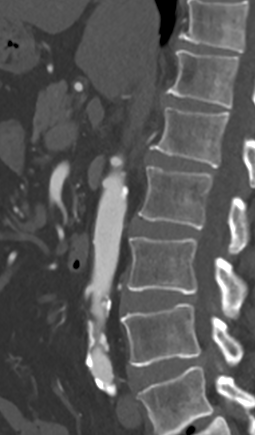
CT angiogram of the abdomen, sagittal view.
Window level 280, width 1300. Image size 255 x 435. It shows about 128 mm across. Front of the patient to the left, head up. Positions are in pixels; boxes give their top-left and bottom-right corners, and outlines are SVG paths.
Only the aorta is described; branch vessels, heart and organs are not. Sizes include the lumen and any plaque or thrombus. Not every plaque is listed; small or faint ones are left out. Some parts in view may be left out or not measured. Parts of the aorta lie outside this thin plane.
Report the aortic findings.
Abdominal aorta outline M114 173L123 174L127 189L123 195L125 209L116 263L109 281L111 300L108 309L102 311L105 318L101 321L104 323L88 324L85 323L93 309V295L88 288L95 274L96 220L105 192L103 181Z: single lumen, without aneurysm or stenosis, only partly in this plane. Wall calcification: (x=108, y=305); (x=124, y=190).
Abdominal aorta x1=86 y1=347 x2=114 y2=381: no aneurysm, dissection or stenosis, cut off-center by this plane. Lumen: outline M93 347H99L109 361L112 373L110 378L91 371L94 362Z. Wall calcification: (x=89, y=362); (x=98, y=381).